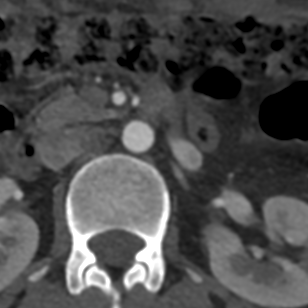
Axial CT angiography image of the abdomen.
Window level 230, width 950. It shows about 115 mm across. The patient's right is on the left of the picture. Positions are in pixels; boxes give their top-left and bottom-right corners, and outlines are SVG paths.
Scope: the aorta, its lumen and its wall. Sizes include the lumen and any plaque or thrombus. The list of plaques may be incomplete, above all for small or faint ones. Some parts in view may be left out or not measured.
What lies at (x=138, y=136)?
Contrast-filled lumen of the abdominal aorta.
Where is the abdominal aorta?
x1=123 y1=122 x2=152 y2=150.
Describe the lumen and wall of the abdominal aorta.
Contrast-filled lumen: near 410 HU.
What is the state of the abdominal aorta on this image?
Unremarkable.
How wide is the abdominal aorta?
Measuring 12 by 11 mm.